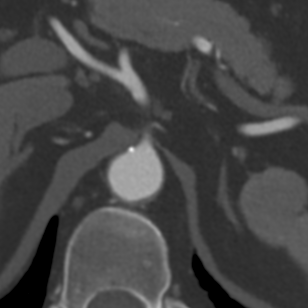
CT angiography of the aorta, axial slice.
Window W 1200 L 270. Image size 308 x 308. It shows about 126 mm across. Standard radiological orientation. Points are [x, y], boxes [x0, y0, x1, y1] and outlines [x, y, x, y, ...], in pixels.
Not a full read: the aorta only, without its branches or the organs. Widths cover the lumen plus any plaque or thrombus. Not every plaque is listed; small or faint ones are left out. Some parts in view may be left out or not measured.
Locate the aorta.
[108, 146, 162, 202].
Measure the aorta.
About 23 mm across.
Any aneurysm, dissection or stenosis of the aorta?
Not aneurysmal, dissected or narrowed.
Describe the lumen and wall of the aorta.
Patent lumen: about 440 HU. Calcified plaque: [131, 149], along the anterior wall.